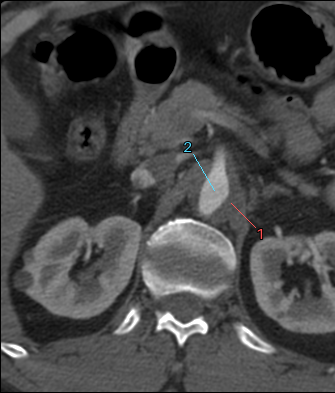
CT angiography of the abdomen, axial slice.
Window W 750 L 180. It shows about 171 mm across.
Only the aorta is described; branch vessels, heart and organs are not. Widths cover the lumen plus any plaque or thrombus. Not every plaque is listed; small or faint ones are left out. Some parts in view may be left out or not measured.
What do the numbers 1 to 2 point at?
1. Wall thickening in the abdominal aorta.
2. Patent lumen of the abdominal aorta.
Non-enhancing wall thickening of the abdominal aorta.